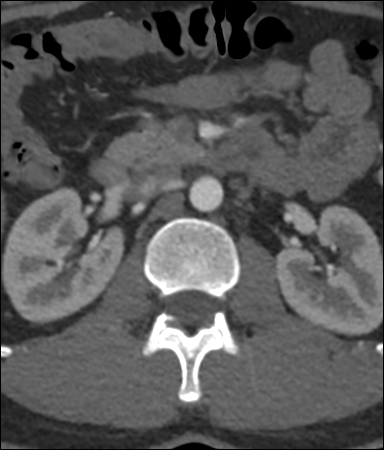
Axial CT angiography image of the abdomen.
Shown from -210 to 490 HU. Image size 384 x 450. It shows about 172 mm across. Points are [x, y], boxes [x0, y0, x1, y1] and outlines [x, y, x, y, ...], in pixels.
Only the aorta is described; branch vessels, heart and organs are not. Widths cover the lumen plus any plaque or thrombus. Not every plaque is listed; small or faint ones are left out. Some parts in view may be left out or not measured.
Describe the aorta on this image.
Abdominal aorta [191, 179, 221, 209]: normal, 15 x 14 mm.